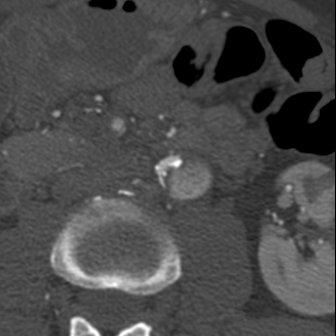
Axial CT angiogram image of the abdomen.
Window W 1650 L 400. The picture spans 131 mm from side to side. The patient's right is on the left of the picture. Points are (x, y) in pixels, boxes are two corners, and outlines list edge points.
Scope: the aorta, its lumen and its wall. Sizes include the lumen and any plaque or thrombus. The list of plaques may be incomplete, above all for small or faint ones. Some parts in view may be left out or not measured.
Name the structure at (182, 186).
False lumen of the abdominal aorta.
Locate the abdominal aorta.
Outline (170, 153) (179, 153) (185, 160) (202, 163) (208, 169) (210, 186) (201, 195) (175, 198) (159, 182) (156, 163).
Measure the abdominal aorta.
23 x 16 mm.
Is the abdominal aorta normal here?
Dissected, with a true and a false lumen.
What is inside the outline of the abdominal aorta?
True lumen: (164, 167), on the right side; (171, 157), on the right anterior side; (176, 171), on the right anterior side. False lumen: outline (195, 162) (202, 163) (210, 172) (210, 186) (197, 197) (172, 197) (168, 182) (188, 166) (191, 168), along the left posterior wall, near 340 HU. Wall calcification: (157, 167), on the right side; (176, 163), on the anterior side.